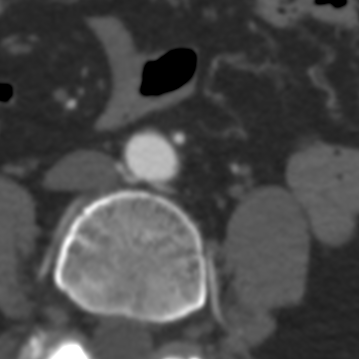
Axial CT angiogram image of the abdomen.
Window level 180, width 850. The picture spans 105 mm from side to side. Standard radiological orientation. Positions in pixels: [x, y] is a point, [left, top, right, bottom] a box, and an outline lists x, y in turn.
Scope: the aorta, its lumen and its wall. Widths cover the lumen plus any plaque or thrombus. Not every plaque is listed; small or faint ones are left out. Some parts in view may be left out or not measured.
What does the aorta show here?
Abdominal aorta: [128, 136, 175, 179]
- finding: single lumen, without aneurysm or stenosis
- size: 15 x 13 mm